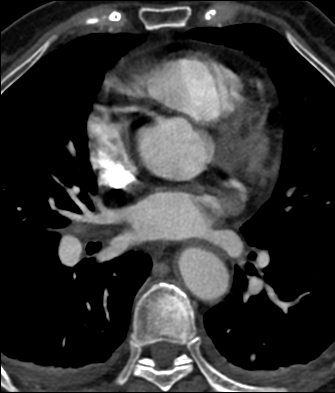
Transverse CT angiogram image through the chest.
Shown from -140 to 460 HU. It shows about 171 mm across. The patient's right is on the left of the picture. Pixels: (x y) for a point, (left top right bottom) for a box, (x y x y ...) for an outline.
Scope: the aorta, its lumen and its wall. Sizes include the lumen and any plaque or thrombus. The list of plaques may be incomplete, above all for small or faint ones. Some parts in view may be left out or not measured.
FINDINGS
Descending aorta (173 248 227 299): no aneurysm, dissection or stenosis, about 23 mm wide, cut at a slant. Patent lumen: near 230 HU. Non-calcified plaque or thrombus: outline (178 252 180 255 177 266 181 281 173 271 173 258), along the right wall, near 50 HU.
Summary:
No aneurysm, dissection or stenosis here. Atherosclerosis, with non-calcified plaque or thrombus.